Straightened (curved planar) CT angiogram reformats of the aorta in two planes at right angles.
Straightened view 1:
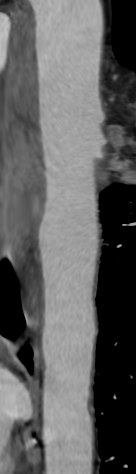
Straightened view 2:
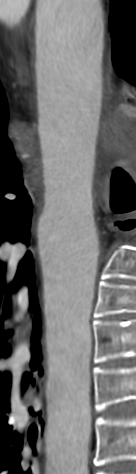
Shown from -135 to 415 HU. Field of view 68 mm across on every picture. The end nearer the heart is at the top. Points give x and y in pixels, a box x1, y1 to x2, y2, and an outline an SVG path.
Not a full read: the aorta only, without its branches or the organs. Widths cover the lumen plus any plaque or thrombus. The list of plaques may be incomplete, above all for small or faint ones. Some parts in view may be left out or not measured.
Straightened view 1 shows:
Aorta from the ascending part to the descending thoracic part outline M23 0H98L101 9L97 71L101 114L91 161L96 239L90 285L95 360L93 379L87 385L93 420L89 473H47L48 442L43 436L41 403L46 283L39 239L47 177L36 16L27 4L31 1Z: no aneurysm, dissection or stenosis, up to about 32 mm wide on this picture. Non-calcified plaque or thrombus: (x=89, y=408); (x=93, y=357).
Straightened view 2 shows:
Aorta from the ascending part to the descending thoracic part outline M35 0H97L100 10L96 14L102 22L101 94L90 189L98 253L88 318L94 377L88 381L92 422L87 473H48L51 463L42 430L48 385L40 348L42 334L47 333V315L38 229L47 187L39 133Z: not aneurysmal, dissected or narrowed, greatest width here about 33 mm. Non-calcified plaque or thrombus: (x=44, y=357); (x=47, y=401).
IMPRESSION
No aneurysm, dissection or stenosis here. Atherosclerosis, with non-calcified plaque or thrombus.